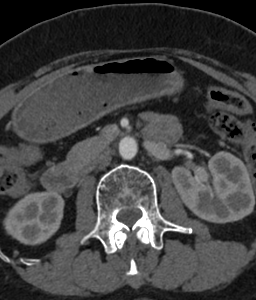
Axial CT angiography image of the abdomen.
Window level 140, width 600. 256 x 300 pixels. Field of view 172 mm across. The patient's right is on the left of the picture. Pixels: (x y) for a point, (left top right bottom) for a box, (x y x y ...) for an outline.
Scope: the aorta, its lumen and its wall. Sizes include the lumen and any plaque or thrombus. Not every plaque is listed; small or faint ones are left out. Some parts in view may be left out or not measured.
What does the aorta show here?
Abdominal aorta (119 138 136 158): single lumen, without aneurysm or stenosis, measuring 14 by 12 mm. Contrast-filled lumen: near 250 HU.